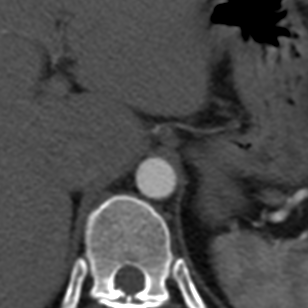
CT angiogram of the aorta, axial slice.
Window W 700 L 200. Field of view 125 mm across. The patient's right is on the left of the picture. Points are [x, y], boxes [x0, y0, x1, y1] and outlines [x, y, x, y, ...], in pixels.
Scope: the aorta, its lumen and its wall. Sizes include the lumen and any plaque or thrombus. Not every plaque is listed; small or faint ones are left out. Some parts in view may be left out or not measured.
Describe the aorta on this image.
Aorta [138, 158, 173, 195]: unremarkable, 16 x 15 mm.